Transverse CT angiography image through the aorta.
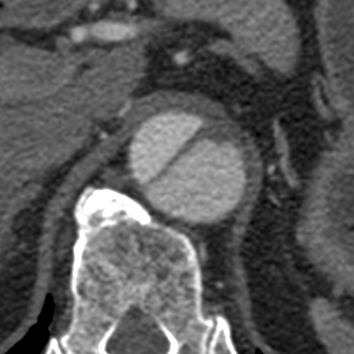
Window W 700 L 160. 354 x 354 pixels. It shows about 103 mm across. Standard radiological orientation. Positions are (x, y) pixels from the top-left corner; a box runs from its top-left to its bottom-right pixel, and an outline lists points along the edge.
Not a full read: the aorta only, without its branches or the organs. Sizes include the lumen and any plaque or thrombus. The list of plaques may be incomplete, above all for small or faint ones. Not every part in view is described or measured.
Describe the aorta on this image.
[{"segment": "aorta", "location": "(130, 112)-(244, 219)", "finding": "dissected, with a true and a false lumen", "size": "36 x 29 mm", "true lumen": "outline (160, 112) (186, 112) (202, 119) (203, 125) (143, 186) (131, 174) (130, 145) (135, 131), on the right anterior side", "false lumen": "(204, 164), along the left wall, about 230 HU", "non-calcified plaque or thrombus": "outline (207, 123) (228, 136) (226, 145) (204, 139) (197, 141) (189, 153) (182, 153) (185, 143), on the left anterior side"}]